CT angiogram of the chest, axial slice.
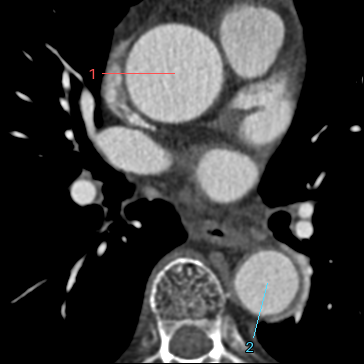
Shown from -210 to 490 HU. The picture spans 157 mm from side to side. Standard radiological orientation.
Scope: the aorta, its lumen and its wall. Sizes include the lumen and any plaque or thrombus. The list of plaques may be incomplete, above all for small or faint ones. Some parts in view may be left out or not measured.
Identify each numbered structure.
1. Patent lumen of the ascending aorta.
2. Patent lumen of the descending aorta.
Mild dilatation of the ascending aorta.